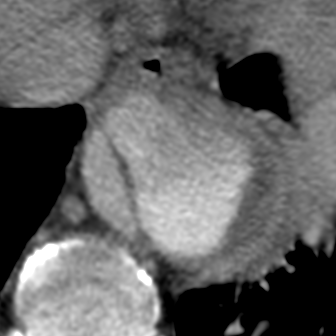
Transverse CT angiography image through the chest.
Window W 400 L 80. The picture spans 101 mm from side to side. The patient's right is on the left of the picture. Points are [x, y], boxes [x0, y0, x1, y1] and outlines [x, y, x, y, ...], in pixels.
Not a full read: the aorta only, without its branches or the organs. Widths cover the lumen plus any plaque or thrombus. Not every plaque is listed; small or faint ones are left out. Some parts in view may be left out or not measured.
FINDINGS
Descending thoracic aorta [83, 98, 274, 260]: dissected and aneurysmal, short axis about 46 mm (oblique cut). True lumen: [106, 187], on the right side. False lumen: outline [126, 98, 148, 98, 161, 107, 159, 116, 174, 115, 176, 128, 193, 147, 202, 150, 212, 144, 218, 149, 231, 136, 233, 145, 247, 150, 243, 162, 252, 170, 236, 213, 221, 246, 208, 254, 164, 254, 139, 226, 130, 164, 103, 128, 108, 112, 126, 106], about 180 HU. Non-calcified wall material: [128, 179], on the right side; [254, 203], on the left side.
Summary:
Aneurysm with dissection of the descending thoracic aorta.